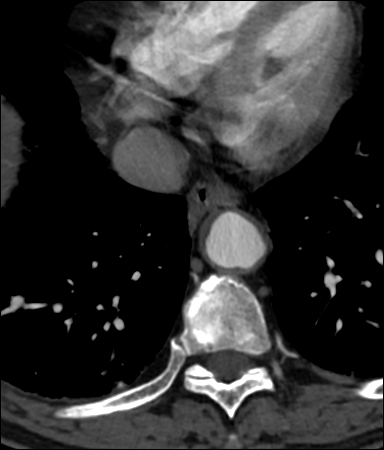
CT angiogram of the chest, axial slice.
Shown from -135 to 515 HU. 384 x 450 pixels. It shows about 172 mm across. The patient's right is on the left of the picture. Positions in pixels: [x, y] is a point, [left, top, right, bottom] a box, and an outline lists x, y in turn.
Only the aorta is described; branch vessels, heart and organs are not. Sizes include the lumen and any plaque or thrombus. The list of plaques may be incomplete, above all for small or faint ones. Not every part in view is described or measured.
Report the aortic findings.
Descending aorta [198, 209, 264, 275]: not aneurysmal, dissected or narrowed, diameter about 30 mm. Contrast-filled lumen: outline [226, 212, 236, 213, 249, 222, 263, 243, 261, 256, 251, 266, 221, 266, 213, 261, 207, 252, 207, 239, 212, 226, 215, 220]. Non-calcified plaque or thrombus: outline [216, 212, 219, 212, 219, 215, 213, 221, 205, 243, 207, 255, 218, 266, 226, 269, 240, 267, 245, 269, 244, 273, 224, 275, 213, 270, 201, 257, 198, 234, 203, 223], along the right wall; outline [236, 209, 249, 213, 260, 224, 264, 237, 261, 237, 257, 229, 237, 213], on the left anterior side.